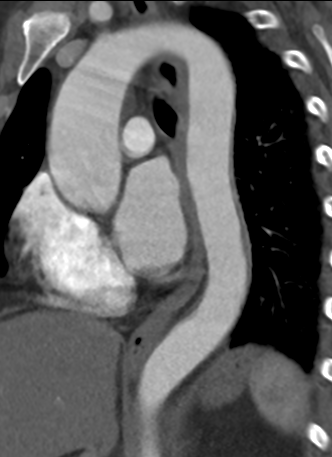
Oblique sagittal (candy-cane) CT angiogram reformat of the thoracic aorta.
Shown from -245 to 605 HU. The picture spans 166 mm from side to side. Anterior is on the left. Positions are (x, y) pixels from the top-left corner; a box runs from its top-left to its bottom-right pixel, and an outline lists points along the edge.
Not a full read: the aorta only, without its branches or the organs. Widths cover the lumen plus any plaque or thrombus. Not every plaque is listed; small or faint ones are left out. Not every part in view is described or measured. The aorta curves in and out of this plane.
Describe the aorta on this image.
Aorta from the ascending part to the descending thoracic part outline (153, 25) (202, 34) (227, 67) (233, 89) (227, 174) (249, 265) (230, 326) (149, 417) (141, 406) (145, 365) (156, 343) (198, 309) (210, 282) (187, 176) (187, 60) (157, 50) (134, 70) (118, 114) (118, 169) (51, 169) (49, 154) (54, 108) (70, 72) (102, 35): no aneurysm, dissection or stenosis, greatest width here about 34 mm. Non-calcified wall material: (242, 231), about 70 HU.